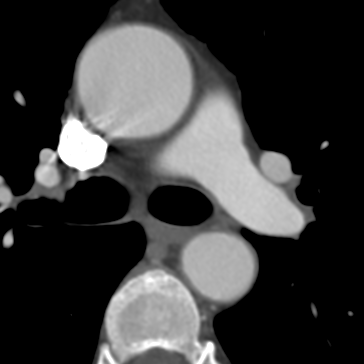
Transverse CT angiography image through the chest.
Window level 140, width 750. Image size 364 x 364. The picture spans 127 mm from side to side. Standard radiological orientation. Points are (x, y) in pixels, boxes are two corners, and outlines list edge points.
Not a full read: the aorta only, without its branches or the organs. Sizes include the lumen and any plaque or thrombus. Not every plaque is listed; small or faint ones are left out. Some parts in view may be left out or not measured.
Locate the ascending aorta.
(79, 26)-(191, 137).
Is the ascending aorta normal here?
Slightly wide (borderline), with no dissection or stenosis.
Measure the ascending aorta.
About 39 mm across.
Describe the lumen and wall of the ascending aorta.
Patent lumen: near 290 HU.
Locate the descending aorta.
(184, 233)-(252, 298).
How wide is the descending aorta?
Diameter about 24 mm.
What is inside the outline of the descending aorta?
Patent lumen: about 280 HU.
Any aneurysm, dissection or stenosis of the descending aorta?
Single lumen, without aneurysm or stenosis.